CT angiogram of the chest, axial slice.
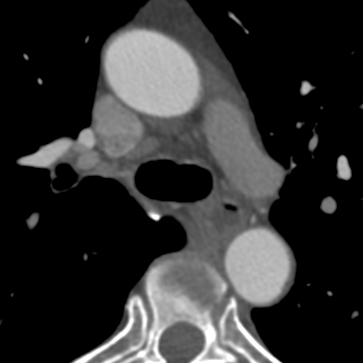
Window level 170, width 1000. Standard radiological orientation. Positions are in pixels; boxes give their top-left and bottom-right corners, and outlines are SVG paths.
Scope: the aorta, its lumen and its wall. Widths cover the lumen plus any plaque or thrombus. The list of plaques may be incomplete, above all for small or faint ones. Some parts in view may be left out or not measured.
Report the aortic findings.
[{"segment": "ascending aorta", "location": "x1=105 y1=31 x2=199 y2=115", "finding": "not aneurysmal, dissected or narrowed", "lumen": "near 390 HU"},
{"segment": "descending aorta", "location": "x1=225 y1=229 x2=293 y2=301", "finding": "no aneurysm, dissection or stenosis"}]